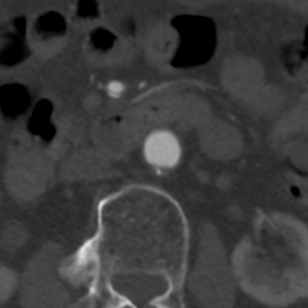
Axial CT angiogram image of the abdomen.
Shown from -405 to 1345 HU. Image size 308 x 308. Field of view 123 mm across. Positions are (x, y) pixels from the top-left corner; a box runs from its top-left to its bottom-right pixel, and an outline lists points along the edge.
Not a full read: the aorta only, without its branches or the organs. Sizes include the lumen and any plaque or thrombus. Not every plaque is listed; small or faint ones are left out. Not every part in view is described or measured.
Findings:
Abdominal aorta (144, 131)-(180, 172): no aneurysm, dissection or stenosis, measuring 17 by 15 mm. Contrast-filled lumen: near 710 HU.
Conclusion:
No aneurysm, dissection or stenosis here.